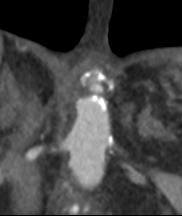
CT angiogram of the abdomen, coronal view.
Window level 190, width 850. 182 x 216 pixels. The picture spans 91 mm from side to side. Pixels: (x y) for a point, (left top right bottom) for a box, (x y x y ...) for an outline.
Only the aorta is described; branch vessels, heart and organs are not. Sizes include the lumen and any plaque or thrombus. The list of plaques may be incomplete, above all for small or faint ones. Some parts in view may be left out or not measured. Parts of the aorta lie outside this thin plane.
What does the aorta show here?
Abdominal aorta (63 94 112 183): single lumen, without aneurysm or stenosis, greatest width here about 21 mm. Lumen: outline (85 99 90 104 95 102 97 107 107 114 108 132 105 139 107 145 103 150 102 172 95 183 81 183 69 164 72 155 65 142 78 119 78 110). Non-calcified wall material: outline (65 162 72 167 77 180 66 179 63 171), about 50 HU. Calcified plaque: (101 102); (110 139).